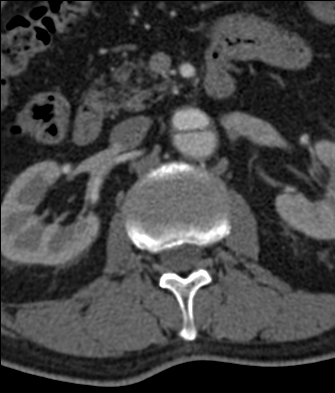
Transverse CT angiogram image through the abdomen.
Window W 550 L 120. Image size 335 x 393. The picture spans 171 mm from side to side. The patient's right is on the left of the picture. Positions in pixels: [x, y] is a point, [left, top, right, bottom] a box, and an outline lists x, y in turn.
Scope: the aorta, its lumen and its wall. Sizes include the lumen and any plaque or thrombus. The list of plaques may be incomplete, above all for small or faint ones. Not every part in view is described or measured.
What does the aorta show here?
Abdominal aorta: [173, 110, 213, 155]
- finding: dissection, with two lumens
- size: about 19 mm wide, cut at a slant
- true lumen: outline [182, 110, 198, 110, 207, 118, 207, 124, 193, 129, 175, 127, 173, 118], on the anterior side, about 210 HU
- false lumen: outline [194, 132, 199, 135, 201, 132, 210, 132, 213, 136, 213, 146, 206, 155, 189, 154, 182, 151, 176, 143, 176, 135], along the posterior wall, about 170 HU